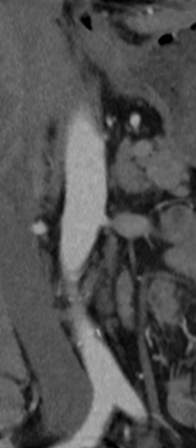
Coronal CT angiography reformat of the abdominal aorta.
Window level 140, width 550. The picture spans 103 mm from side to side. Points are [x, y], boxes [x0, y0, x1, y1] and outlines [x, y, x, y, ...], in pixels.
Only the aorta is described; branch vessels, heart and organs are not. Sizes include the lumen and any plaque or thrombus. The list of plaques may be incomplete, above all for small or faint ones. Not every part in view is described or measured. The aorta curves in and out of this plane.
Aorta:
Abdominal aorta [62, 115, 105, 274]: single lumen, without aneurysm or stenosis, greatest width here about 20 mm.
Abdominal aorta outline [81, 322, 88, 322, 92, 330, 98, 331, 92, 335, 93, 337, 108, 352, 123, 377, 123, 381, 141, 404, 92, 404, 95, 389, 83, 354, 83, 346, 79, 344, 81, 339, 78, 330]: not aneurysmal, dissected or narrowed, up to about 16 mm wide on this picture.
Right iliac artery outline [92, 405, 112, 405, 100, 427, 101, 431, 96, 440, 92, 433, 82, 428, 88, 419]: not aneurysmal, dissected or narrowed.
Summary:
No aneurysm, dissection or stenosis here.